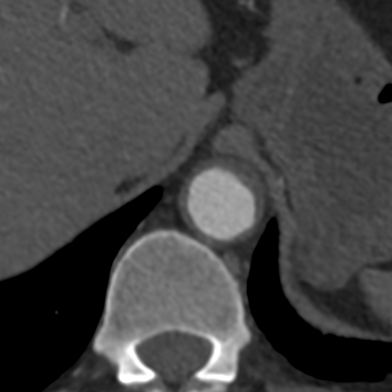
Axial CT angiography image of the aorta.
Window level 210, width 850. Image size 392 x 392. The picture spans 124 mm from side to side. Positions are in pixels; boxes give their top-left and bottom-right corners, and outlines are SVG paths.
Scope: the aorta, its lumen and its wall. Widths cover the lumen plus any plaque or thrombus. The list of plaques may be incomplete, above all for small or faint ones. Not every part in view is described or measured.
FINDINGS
Aorta x1=182 y1=158 x2=263 y2=239: non-enhancing thickening of the wall, measuring 27 by 26 mm. Patent lumen: (x=219, y=206), taking 70% of the vessel's area, near 320 HU. Wall thickening: outline M211 158H235L244 162L261 181V206H256L254 195L231 172L220 167H210L197 174L189 186V195L183 197L186 177L201 162Z, on the anterior side.
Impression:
Non-enhancing wall thickening of the aorta.